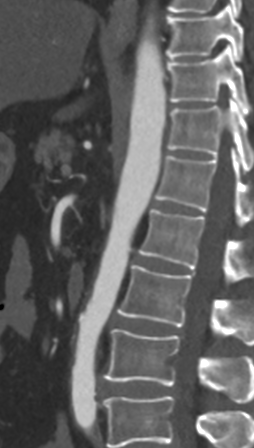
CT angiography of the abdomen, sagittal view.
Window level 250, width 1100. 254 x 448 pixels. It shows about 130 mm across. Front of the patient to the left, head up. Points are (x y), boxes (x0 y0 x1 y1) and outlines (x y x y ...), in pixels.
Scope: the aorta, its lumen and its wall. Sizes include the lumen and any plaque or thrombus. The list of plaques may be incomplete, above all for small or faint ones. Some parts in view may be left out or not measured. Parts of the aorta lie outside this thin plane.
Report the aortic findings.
Aorta from the diaphragm to the abdominal part: outline (145 39 160 57 167 135 154 188 131 233 125 271 93 348 93 420 80 425 72 406 73 327 107 247 130 137 137 54)
- finding: no aneurysm, dissection or stenosis
- size: up to about 18 mm wide on this picture
- non-calcified wall material: (72 362); outline (76 323 79 324 79 334 76 349 73 350 71 340 75 337 73 327); outline (89 289 93 290 92 297 82 311 81 305)